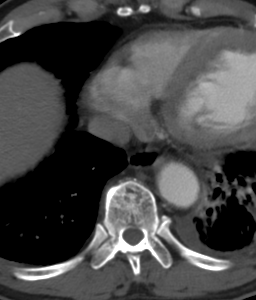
Axial CT angiogram image of the aorta.
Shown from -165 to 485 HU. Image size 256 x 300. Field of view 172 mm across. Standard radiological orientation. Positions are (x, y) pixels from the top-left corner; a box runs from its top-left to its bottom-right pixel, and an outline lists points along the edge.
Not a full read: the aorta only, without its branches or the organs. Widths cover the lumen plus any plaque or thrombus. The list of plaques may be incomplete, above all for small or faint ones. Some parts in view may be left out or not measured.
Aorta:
Aorta (160, 164)-(198, 205): single lumen, without aneurysm or stenosis, short axis about 25 mm (oblique cut).
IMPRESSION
No aneurysm, dissection or stenosis here.